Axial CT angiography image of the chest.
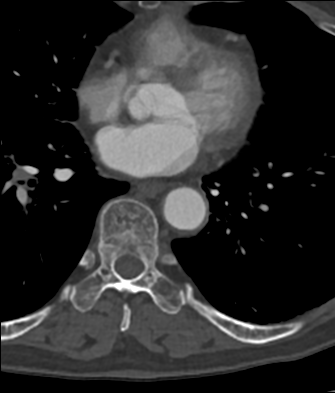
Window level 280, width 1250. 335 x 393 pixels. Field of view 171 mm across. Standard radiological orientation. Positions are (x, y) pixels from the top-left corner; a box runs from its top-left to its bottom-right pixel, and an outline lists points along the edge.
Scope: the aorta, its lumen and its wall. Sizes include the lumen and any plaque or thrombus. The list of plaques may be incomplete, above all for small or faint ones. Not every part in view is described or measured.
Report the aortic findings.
[{"segment": "descending thoracic aorta", "location": "outline (179, 189) (190, 189) (197, 193) (205, 207) (201, 221) (192, 228) (179, 228) (166, 219) (166, 198) (170, 193)", "finding": "no aneurysm, dissection or stenosis", "size": "diameter about 21 mm", "contrast-filled lumen": "near 460 HU"}]